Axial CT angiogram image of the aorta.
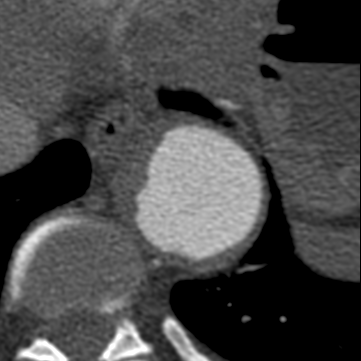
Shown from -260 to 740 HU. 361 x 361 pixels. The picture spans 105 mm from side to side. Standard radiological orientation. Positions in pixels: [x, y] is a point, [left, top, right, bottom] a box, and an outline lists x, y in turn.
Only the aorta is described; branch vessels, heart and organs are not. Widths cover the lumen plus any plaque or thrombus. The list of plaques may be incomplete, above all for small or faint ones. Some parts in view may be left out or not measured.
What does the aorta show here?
Aorta [122, 127, 259, 260]: aneurysm, diameter about 40 mm. Non-calcified plaque or thrombus: outline [157, 134, 164, 138, 151, 155, 146, 186, 135, 199, 137, 227, 151, 241, 149, 247, 127, 223, 122, 209, 122, 181, 131, 158], on the right side.